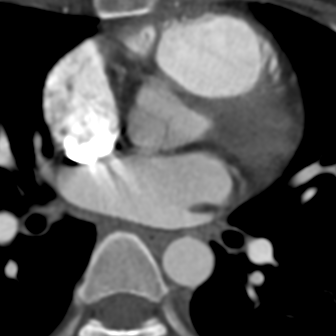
CT angiography of the chest, axial slice.
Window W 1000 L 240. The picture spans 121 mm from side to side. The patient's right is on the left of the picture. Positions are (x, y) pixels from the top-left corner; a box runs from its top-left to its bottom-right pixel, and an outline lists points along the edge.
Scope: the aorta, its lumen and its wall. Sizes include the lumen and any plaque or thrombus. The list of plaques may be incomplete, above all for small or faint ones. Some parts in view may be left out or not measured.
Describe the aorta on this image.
Ascending aorta (136, 88)-(200, 146): normal, 25 x 21 mm.
Descending thoracic aorta (162, 238)-(211, 285): unremarkable, about 18 mm across.